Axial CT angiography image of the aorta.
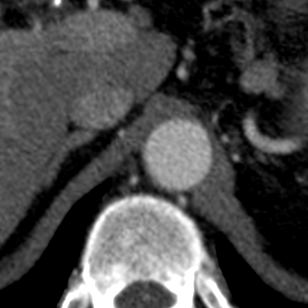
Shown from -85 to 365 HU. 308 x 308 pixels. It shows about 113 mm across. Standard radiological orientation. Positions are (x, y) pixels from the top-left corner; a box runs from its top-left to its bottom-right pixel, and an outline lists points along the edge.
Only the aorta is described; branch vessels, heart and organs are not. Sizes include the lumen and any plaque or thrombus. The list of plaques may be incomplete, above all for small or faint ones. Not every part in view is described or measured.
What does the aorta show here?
Aorta outline (169, 121) (188, 121) (199, 125) (205, 131) (210, 147) (210, 167) (205, 180) (197, 188) (184, 193) (169, 193) (157, 188) (143, 167) (143, 153) (149, 137): no aneurysm, dissection or stenosis, measuring 27 by 25 mm. Non-calcified wall material: (154, 181), on the right posterior side.